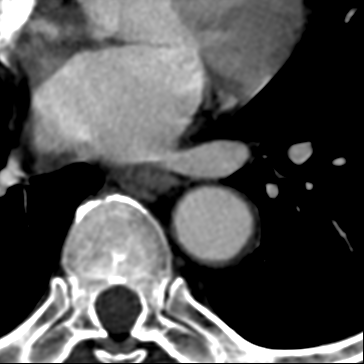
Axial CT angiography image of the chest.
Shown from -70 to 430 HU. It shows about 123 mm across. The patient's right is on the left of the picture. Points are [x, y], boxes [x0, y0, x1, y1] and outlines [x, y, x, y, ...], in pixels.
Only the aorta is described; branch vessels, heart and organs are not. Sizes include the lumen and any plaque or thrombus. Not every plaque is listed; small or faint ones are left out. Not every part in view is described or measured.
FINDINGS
Descending aorta [176, 188, 250, 258]: not aneurysmal, dissected or narrowed, 26 x 24 mm.
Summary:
No aneurysm, dissection or stenosis here.